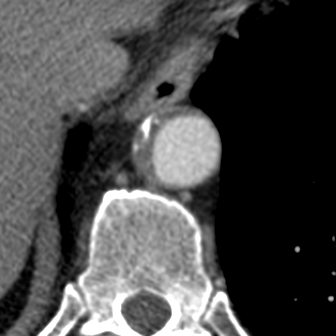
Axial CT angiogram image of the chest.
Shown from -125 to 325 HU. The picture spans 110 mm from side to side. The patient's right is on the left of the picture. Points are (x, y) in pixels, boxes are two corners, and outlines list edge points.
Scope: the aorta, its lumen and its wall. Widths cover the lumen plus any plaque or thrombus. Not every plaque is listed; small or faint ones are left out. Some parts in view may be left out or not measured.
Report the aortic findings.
Descending thoracic aorta outline (171, 112) (203, 116) (217, 130) (221, 140) (217, 172) (203, 186) (193, 190) (161, 186) (147, 172) (143, 161) (145, 124): no aneurysm, dissection or stenosis, diameter about 27 mm. Contrast-filled lumen: outline (188, 116) (203, 118) (213, 130) (217, 142) (215, 163) (197, 182) (166, 182) (155, 171) (155, 139) (170, 120). Non-calcified wall material: outline (154, 124) (159, 124) (160, 129) (152, 149) (154, 173) (149, 174) (143, 161) (143, 140) (151, 135), on the right side, near 60 HU. Wall calcification: (146, 126), on the right anterior side.